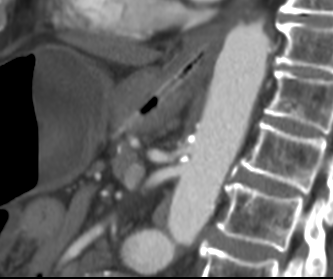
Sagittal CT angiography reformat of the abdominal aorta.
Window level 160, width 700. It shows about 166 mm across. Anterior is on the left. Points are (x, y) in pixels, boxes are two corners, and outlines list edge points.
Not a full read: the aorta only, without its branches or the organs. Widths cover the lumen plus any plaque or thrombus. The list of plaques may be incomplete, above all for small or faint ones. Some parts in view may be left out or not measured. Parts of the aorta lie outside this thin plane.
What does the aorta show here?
Aorta from the descending thoracic part to the abdominal part outline (247, 15) (267, 16) (275, 50) (266, 61) (247, 129) (228, 166) (216, 205) (201, 228) (205, 233) (176, 248) (176, 255) (160, 270) (140, 273) (125, 262) (122, 247) (136, 231) (167, 229) (179, 181) (178, 157) (204, 110) (216, 65) (212, 58) (226, 27) (237, 16): mild dilatation in the abdominal part, up to about 26 mm wide on this picture. Non-calcified plaque or thrombus: (220, 45); (253, 19). Wall calcification: (184, 158); (191, 138).